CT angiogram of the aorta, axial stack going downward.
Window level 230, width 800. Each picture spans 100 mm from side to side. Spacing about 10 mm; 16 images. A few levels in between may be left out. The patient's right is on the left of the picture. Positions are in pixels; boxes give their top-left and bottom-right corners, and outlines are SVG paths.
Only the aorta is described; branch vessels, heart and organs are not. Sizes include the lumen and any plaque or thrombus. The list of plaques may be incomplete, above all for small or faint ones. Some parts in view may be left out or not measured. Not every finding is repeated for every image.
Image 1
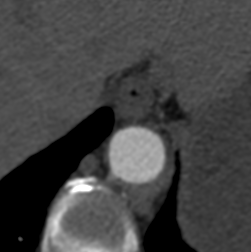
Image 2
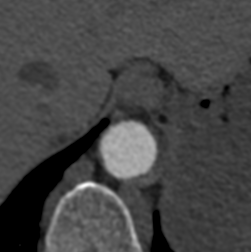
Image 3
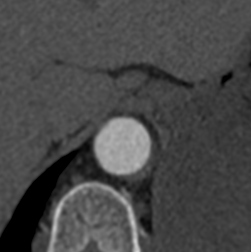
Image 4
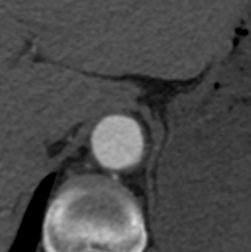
Image 1. Aorta x1=110 y1=128 x2=173 y2=192: single lumen, without aneurysm or stenosis, measuring 28 by 24 mm. Patent lumen: (x=137, y=155). Non-calcified plaque or thrombus: (x=162, y=179), on the left posterior side.
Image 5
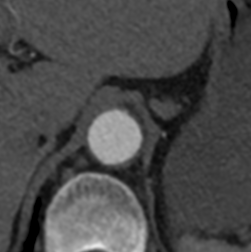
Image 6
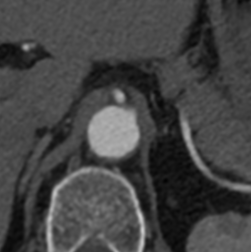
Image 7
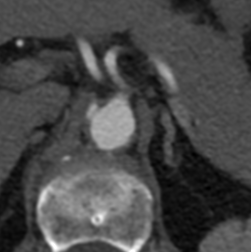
Image 7. Abdominal aorta x1=88 y1=97 x2=134 y2=149: no aneurysm, dissection or stenosis, 21 x 18 mm.
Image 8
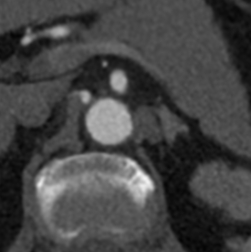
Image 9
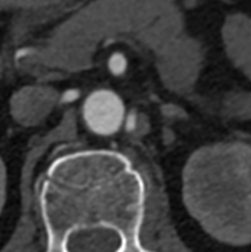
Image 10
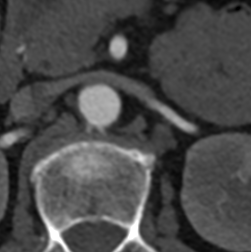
Image 10. Abdominal aorta x1=79 y1=84 x2=119 y2=127: no aneurysm, dissection or stenosis, measuring 18 by 16 mm.
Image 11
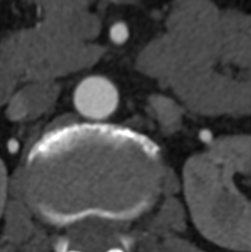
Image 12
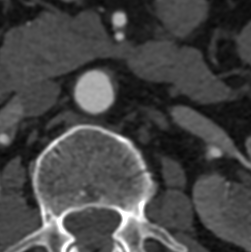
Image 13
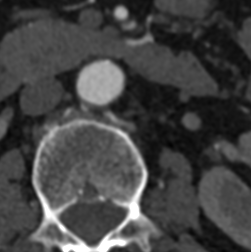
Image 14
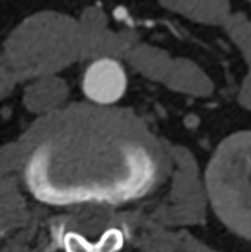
Image 13. Abdominal aorta x1=78 y1=60 x2=122 y2=103: single lumen, without aneurysm or stenosis, measuring 19 by 17 mm.
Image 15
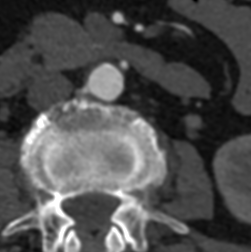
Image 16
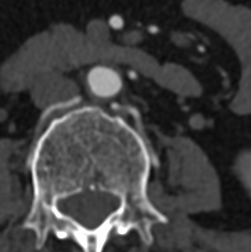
Image 16. Abdominal aorta x1=88 y1=67 x2=121 y2=96: not aneurysmal, dissected or narrowed, measuring 14 by 12 mm.
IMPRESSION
No aneurysm, dissection or stenosis on these images. Atherosclerosis, with non-calcified plaque or thrombus.